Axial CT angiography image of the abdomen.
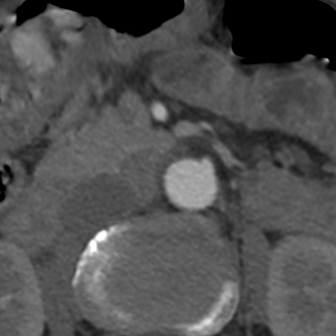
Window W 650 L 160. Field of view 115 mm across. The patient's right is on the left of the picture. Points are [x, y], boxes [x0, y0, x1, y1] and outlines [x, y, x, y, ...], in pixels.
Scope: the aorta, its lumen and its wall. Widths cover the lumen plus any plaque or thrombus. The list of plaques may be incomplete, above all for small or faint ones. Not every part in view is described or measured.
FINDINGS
Abdominal aorta outline [180, 162, 207, 164, 212, 169, 214, 191, 203, 206, 184, 206, 168, 192, 169, 169]: not aneurysmal, dissected or narrowed, diameter about 16 mm. Contrast-filled lumen: near 250 HU.
Summary:
No aneurysm, dissection or stenosis here.